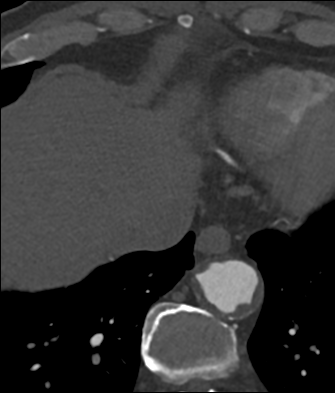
Axial CT angiogram image of the chest.
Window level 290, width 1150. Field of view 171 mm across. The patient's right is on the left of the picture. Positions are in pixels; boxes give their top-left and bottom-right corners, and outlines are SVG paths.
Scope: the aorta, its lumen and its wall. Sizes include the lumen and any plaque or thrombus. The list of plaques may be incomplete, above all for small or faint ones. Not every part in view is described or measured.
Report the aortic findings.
Descending thoracic aorta x1=197 y1=257 x2=260 y2=317: mildly dilated, measuring 33 by 31 mm. Contrast-filled lumen: outline M228 261L245 263L256 274L257 282L249 302L238 303L232 311L225 312L208 300L197 275L206 271L213 263Z. Non-calcified plaque or thrombus: outline M198 283L207 300L226 313V317L215 316L202 306L197 294Z, on the right posterior side; (x=221, y=260), on the anterior side; outline M257 283L260 284L257 302L244 315H234L232 312L238 304L249 303L252 300Z, along the left posterior wall.